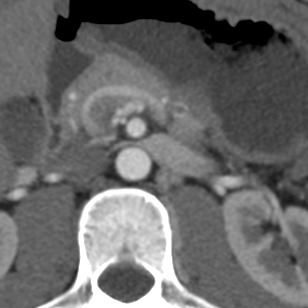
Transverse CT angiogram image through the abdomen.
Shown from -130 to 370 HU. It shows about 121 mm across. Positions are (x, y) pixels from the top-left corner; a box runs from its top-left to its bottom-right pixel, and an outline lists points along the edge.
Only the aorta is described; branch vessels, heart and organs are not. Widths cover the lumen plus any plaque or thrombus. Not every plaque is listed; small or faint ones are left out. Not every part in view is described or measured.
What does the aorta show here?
Abdominal aorta outline (126, 149) (141, 149) (148, 157) (148, 170) (143, 177) (124, 177) (119, 172) (117, 159): normal, 13 x 12 mm.